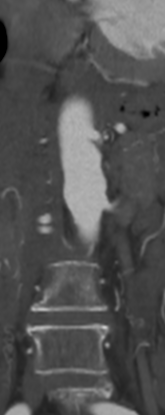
Coronal CT angiogram reformat of the abdominal aorta.
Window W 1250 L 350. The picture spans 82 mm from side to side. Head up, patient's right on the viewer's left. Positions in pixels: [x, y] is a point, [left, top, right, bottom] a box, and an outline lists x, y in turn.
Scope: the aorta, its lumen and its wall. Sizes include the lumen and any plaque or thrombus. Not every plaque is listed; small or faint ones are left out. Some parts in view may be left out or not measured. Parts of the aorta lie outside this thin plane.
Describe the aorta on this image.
Abdominal aorta: [59, 101, 109, 237]
- finding: no aneurysm, dissection or stenosis
- size: cut off-center by this plane